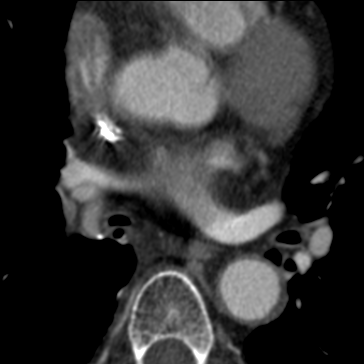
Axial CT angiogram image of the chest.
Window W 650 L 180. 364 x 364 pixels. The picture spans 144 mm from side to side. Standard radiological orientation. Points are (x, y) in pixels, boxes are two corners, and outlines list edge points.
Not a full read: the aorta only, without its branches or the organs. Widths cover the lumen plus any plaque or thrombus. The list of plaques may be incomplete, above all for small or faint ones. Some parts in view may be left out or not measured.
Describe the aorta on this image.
Proximal ascending aorta: outline (170, 46) (178, 46) (203, 59) (217, 80) (217, 107) (198, 126) (177, 126) (171, 121) (135, 118) (127, 111) (118, 109) (111, 97) (114, 77) (130, 61) (144, 54) (157, 56)
- finding: single lumen, without dissection or stenosis; this cut does not show the true width
- size: short axis about 30 mm (oblique cut)
Descending thoracic aorta: outline (243, 256) (257, 256) (273, 263) (283, 275) (286, 285) (283, 309) (268, 324) (257, 328) (243, 328) (228, 321) (216, 306) (214, 298) (214, 285) (221, 270) (233, 259)
- finding: not aneurysmal, dissected or narrowed
- size: 29 x 29 mm
- contrast-filled lumen: outline (246, 258) (269, 264) (278, 275) (278, 298) (268, 313) (259, 319) (243, 319) (231, 314) (219, 292) (219, 280) (224, 270) (229, 264)
- non-calcified wall material: (272, 315), along the posterior wall, near 30 HU